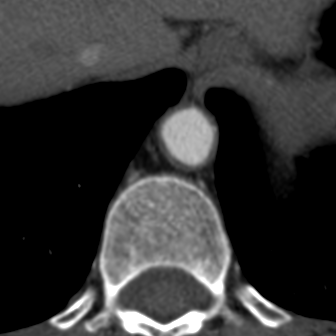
Transverse CT angiography image through the aorta.
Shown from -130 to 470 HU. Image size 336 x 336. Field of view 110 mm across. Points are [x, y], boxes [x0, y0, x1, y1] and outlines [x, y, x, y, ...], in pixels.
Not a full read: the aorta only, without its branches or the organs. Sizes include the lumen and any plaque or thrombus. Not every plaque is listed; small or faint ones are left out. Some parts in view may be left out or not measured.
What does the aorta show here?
Aorta: outline [167, 106, 197, 110, 220, 121, 218, 155, 209, 168, 180, 172, 161, 157, 155, 126]
- finding: no aneurysm, dissection or stenosis
- size: measuring 23 by 21 mm
- patent lumen: outline [184, 110, 197, 110, 211, 128, 207, 154, 195, 164, 188, 164, 172, 154, 163, 139, 165, 123]
- non-calcified plaque or thrombus: [169, 112], on the right anterior side; [180, 166], on the posterior side